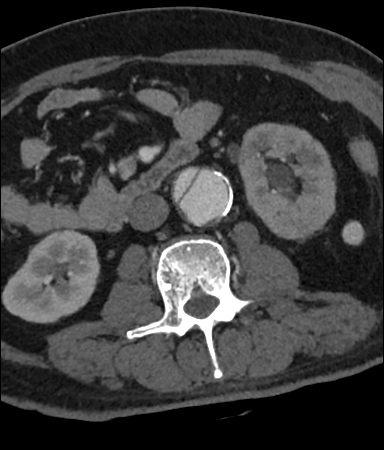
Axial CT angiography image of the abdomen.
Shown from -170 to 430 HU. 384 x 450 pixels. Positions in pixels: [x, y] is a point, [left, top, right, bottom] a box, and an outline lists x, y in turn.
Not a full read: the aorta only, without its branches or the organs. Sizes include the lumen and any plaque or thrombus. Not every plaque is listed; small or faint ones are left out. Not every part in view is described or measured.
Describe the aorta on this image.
Abdominal aorta: outline [189, 167, 200, 170, 214, 170, 230, 183, 233, 200, 228, 212, 218, 221, 211, 219, 202, 225, 195, 225, 188, 220, 185, 212, 173, 197, 174, 182, 180, 173]
- finding: dissection, with two lumens
- true lumen: [185, 179], on the right anterior side, near 220 HU
- false lumen: [207, 198], near 230 HU
- calcified plaque: [228, 207], on the left side